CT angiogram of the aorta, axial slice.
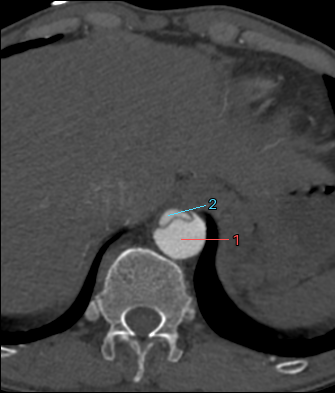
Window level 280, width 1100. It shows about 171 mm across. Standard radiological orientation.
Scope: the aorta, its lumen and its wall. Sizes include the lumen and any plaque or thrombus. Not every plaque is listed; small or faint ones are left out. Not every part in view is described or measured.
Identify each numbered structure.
1. False lumen of the aorta.
2. True lumen of the aorta.
Dissection of the aorta.